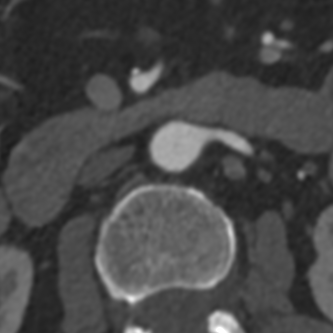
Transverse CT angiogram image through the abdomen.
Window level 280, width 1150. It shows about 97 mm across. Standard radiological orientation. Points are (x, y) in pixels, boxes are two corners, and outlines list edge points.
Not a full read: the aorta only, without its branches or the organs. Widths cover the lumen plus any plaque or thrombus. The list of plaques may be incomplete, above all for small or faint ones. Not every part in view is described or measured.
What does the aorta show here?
Abdominal aorta (150, 121)-(202, 170): unremarkable, measuring 16 by 14 mm. Patent lumen: about 450 HU.